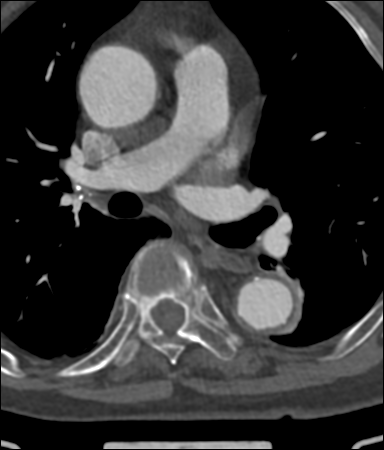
Axial CT angiogram image of the chest.
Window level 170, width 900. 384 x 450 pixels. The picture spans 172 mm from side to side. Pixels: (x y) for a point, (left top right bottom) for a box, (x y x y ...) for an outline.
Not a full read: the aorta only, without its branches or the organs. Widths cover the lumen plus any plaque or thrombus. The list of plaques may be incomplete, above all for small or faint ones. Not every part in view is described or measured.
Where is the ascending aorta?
Outline (102 48 125 48 132 51 140 56 152 71 153 97 149 108 136 120 123 125 103 126 97 123 87 111 81 95 81 78 92 58).
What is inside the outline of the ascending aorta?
Contrast-filled lumen: about 330 HU.
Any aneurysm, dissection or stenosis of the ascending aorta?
No aneurysm, dissection or stenosis.
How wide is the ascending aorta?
About 34 mm across.
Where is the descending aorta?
Outline (259 275 272 275 282 279 290 287 294 297 294 310 290 320 285 326 272 332 252 329 237 315 237 297 242 286 249 279).
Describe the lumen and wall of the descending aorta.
Contrast-filled lumen: outline (259 281 278 282 287 288 290 296 290 311 282 321 273 326 255 327 239 311 242 289), about 350 HU.
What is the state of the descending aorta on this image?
Single lumen, without aneurysm or stenosis.
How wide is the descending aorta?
Measuring 26 by 26 mm.